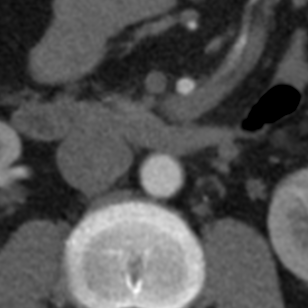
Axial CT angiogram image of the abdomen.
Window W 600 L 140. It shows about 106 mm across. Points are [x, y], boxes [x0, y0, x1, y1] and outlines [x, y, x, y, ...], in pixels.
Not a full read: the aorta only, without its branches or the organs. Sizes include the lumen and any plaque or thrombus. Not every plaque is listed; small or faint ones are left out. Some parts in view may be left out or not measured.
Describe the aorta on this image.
Abdominal aorta [143, 156, 179, 194]: normal, diameter about 13 mm.